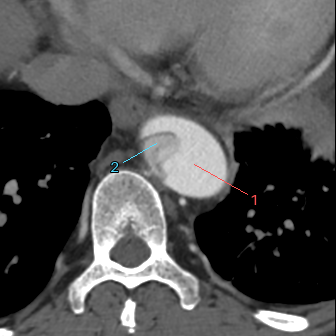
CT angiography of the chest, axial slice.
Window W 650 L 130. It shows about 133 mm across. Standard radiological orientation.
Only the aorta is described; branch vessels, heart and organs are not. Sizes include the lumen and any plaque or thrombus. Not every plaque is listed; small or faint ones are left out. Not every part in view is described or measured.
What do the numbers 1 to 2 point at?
1. False lumen of the descending thoracic aorta.
2. True lumen of the descending thoracic aorta.
Dissection of the descending thoracic aorta.